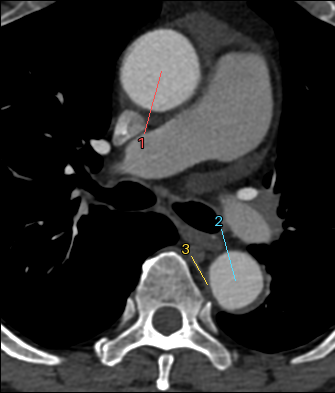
Transverse CT angiography image through the chest.
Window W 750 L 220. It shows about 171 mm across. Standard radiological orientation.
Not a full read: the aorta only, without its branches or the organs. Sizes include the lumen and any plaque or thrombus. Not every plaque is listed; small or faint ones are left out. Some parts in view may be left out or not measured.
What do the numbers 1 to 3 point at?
1. Lumen of the ascending aorta.
2. Lumen of the descending thoracic aorta.
3. Non-calcified plaque or thrombus in the descending thoracic aorta.
Mild dilatation of the ascending aorta and descending thoracic aorta. Non-calcified plaque or thrombus.